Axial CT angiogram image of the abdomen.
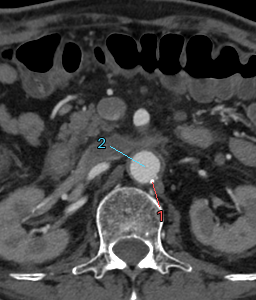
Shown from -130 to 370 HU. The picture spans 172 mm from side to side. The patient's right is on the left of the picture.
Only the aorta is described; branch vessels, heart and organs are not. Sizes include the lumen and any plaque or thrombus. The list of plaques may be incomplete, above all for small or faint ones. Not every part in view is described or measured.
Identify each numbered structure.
1. Wall calcification in the abdominal aorta.
2. Patent lumen of the abdominal aorta.
No aneurysm, dissection or stenosis here. Atherosclerosis, with calcified plaque.